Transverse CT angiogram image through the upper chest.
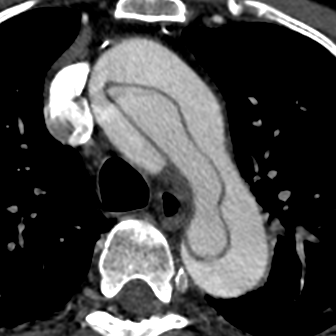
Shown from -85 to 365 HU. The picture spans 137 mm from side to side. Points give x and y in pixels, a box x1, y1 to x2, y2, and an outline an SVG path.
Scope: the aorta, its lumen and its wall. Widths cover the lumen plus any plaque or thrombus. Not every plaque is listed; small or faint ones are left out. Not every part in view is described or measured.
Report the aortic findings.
Aortic arch outline M130 39H146L174 54L211 92L219 107L224 152L262 217L266 244L263 275L235 296L209 293L185 267L182 243L197 214L194 198L171 188L160 173L132 160L95 118L89 91L93 68L106 52Z: aneurysm with dissection, seen along its length, about 43 mm in width. True lumen: outline M112 87L153 90L176 107L186 137L207 158V163L214 169L220 184L214 206L222 223L225 244L215 255H200L190 246L187 232L197 214L198 190L194 189V184L169 154L120 107L116 102V95L110 94Z, about 220 HU. False lumen: (x=157, y=67), about 240 HU. Non-calcified plaque or thrombus: outline M161 150L168 154L191 182L193 193H181L166 183L159 171L166 163L159 153Z, about 40 HU.